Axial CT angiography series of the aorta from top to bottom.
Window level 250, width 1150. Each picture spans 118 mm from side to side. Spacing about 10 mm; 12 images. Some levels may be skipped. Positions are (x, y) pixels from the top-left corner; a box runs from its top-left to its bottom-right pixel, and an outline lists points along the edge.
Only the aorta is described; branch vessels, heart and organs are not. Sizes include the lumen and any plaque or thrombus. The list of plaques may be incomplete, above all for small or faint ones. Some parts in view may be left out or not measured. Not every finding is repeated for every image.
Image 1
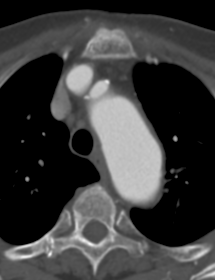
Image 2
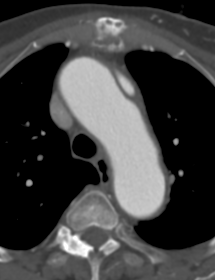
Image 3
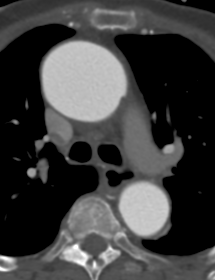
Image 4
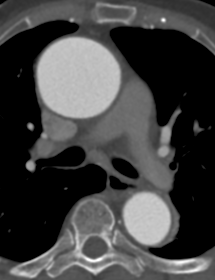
Image 2. Aortic arch outline (79, 58) (89, 58) (117, 68) (137, 88) (140, 118) (155, 147) (157, 164) (164, 177) (161, 203) (150, 214) (136, 216) (120, 205) (115, 195) (112, 160) (106, 148) (75, 116) (65, 100) (60, 88) (60, 75) (70, 62): partly aneurysmal, cut lengthwise, about 35 mm wide. Non-calcified plaque or thrombus: (135, 98).
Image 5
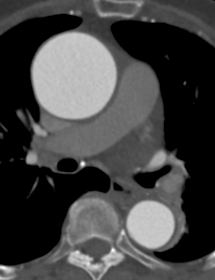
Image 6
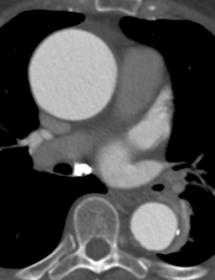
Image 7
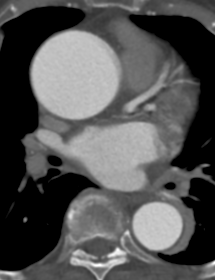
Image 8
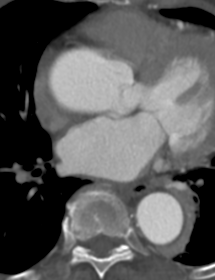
Image 7. Proximal ascending aorta (32, 31)-(118, 118): aneurysmal, 48 x 48 mm. Descending thoracic aorta (133, 202)-(181, 249): no aneurysm, dissection or stenosis, measuring 27 by 26 mm.
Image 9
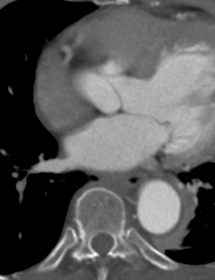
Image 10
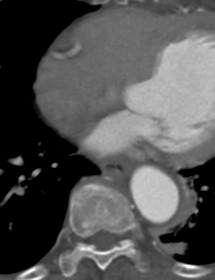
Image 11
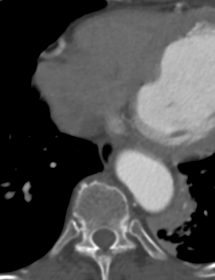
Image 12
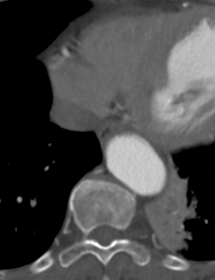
Image 9. Descending thoracic aorta (138, 180)-(183, 235): no aneurysm, dissection or stenosis, measuring 30 by 25 mm. Non-calcified plaque or thrombus: (180, 219), on the left posterior side.
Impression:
Aneurysm of the ascending aorta and aortic arch, seen from images 2 to 7, widest on image 7 (short axis about 48 mm). Calcified plaque and non-calcified plaque or thrombus.